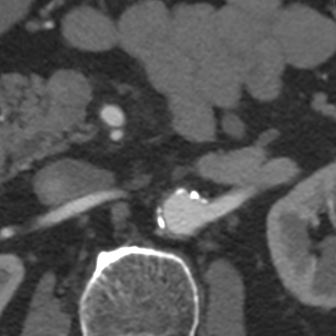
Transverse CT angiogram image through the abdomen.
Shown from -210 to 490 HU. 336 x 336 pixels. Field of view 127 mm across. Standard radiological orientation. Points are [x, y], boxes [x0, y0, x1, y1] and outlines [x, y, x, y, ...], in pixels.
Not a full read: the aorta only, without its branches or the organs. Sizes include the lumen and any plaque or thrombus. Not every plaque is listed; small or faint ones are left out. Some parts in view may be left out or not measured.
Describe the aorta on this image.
Abdominal aorta: [156, 189, 201, 233]
- finding: single lumen, without aneurysm or stenosis
- size: about 15 mm wide, cut at a slant
- patent lumen: [179, 209], near 280 HU
- calcified plaque: [161, 222], on the right side; [180, 191], on the anterior side; [194, 195], along the left anterior wall